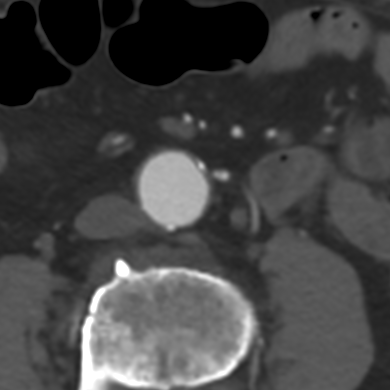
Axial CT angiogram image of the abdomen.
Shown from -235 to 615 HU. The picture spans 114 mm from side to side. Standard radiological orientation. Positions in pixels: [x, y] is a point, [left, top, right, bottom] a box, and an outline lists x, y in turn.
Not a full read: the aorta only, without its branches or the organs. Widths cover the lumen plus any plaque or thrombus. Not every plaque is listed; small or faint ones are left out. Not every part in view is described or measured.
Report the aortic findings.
[{"segment": "abdominal aorta", "location": "[137, 150, 209, 229]", "finding": "single lumen, without aneurysm or stenosis", "size": "diameter about 22 mm"}]